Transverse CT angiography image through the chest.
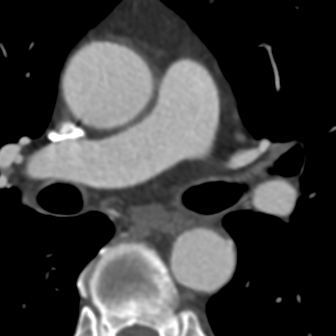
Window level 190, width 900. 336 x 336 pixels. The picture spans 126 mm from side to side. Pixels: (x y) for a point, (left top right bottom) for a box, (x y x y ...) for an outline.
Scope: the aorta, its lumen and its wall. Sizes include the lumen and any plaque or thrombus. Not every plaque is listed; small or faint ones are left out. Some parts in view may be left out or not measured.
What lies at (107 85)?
Patent lumen of the ascending aorta.
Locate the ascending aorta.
(64 41 152 128).
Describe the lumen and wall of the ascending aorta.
Patent lumen: about 350 HU.
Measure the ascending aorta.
About 33 mm across.
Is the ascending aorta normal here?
Single lumen, without aneurysm or stenosis.
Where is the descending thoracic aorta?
(171 228 236 291).
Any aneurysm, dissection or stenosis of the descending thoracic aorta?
No aneurysm, dissection or stenosis.
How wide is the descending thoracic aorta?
Diameter about 24 mm.
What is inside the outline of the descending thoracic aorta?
Patent lumen: near 330 HU.